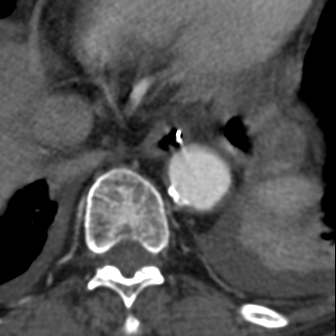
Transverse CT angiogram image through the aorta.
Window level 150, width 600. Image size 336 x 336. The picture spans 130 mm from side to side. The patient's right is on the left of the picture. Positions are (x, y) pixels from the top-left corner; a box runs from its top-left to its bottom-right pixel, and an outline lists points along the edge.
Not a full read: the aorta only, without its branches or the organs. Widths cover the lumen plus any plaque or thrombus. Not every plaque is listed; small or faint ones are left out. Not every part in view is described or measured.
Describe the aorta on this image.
Aorta (165, 147)-(230, 212): no aneurysm, dissection or stenosis, diameter about 25 mm. Patent lumen: near 290 HU. Calcified plaque: (171, 191), along the right posterior wall; (185, 201), on the right posterior side.